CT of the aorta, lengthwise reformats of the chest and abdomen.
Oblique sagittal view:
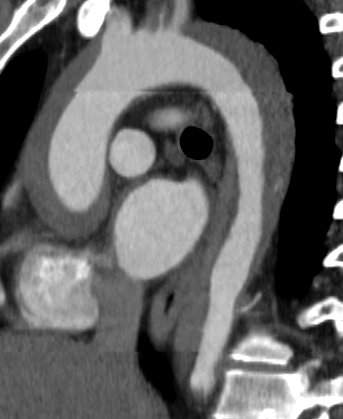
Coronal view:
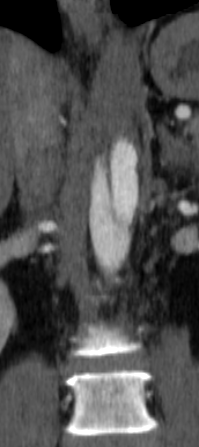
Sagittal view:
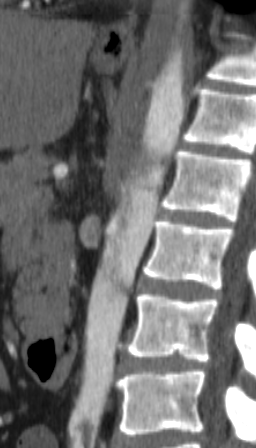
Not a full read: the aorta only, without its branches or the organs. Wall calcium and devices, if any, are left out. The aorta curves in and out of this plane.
IMPRESSION
Contrast-enhanced, arterial phase. Diagnosis for the scan as a whole: untreated aortic dissection.